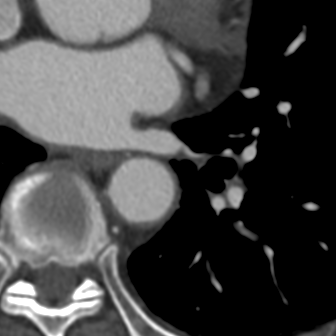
Transverse CT angiography image through the chest.
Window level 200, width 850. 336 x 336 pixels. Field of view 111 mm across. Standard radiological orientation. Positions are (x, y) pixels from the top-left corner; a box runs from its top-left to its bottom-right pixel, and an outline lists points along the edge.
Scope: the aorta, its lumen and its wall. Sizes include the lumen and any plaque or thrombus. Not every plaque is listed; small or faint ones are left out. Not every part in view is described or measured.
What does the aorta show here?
Descending aorta outline (133, 159) (145, 159) (161, 167) (172, 184) (170, 202) (153, 219) (129, 219) (112, 198) (114, 176): not aneurysmal, dissected or narrowed, diameter about 20 mm. Lumen: near 320 HU.